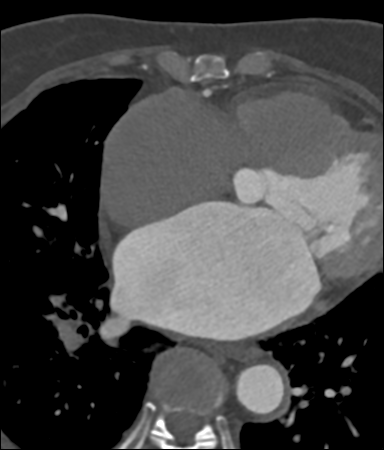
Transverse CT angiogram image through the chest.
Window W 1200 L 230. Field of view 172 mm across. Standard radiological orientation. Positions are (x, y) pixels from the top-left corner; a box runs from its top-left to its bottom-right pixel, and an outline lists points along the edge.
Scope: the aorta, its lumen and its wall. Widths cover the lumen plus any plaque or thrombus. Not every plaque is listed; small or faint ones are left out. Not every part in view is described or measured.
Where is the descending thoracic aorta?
(239, 366)-(285, 411).
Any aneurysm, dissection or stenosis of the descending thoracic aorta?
Single lumen, without aneurysm or stenosis.
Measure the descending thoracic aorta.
Measuring 22 by 20 mm.
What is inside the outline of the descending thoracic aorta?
Contrast-filled lumen: about 430 HU.